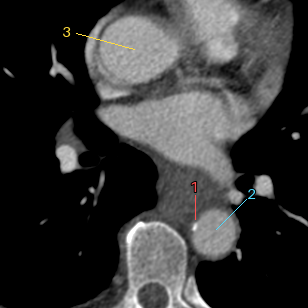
CT angiography of the chest, axial slice.
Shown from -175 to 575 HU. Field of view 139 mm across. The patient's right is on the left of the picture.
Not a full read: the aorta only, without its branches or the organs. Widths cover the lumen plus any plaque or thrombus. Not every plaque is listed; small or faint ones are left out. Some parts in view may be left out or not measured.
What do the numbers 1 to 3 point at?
1. Wall calcification in the descending aorta.
2. Patent lumen of the descending aorta.
3. Patent lumen of the ascending aorta.
No aneurysm, dissection or stenosis here. Atherosclerosis, with aortic wall calcification.